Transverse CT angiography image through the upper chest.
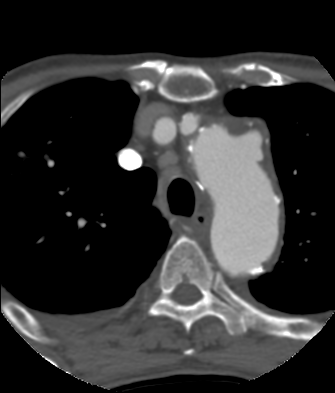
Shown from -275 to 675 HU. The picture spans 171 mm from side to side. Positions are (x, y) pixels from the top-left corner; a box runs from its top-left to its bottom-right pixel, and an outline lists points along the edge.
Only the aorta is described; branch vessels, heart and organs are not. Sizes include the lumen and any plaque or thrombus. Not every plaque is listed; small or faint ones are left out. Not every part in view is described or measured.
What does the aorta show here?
Aortic arch: (181, 113)-(282, 275)
- finding: aneurysmal dilatation
- size: cut lengthwise, about 40 mm wide
- lumen: (244, 219), near 370 HU
- non-calcified wall material: (194, 134); (236, 126); (272, 259)
- wall calcification: (190, 148); (201, 187); (202, 129); (259, 270); (277, 200)